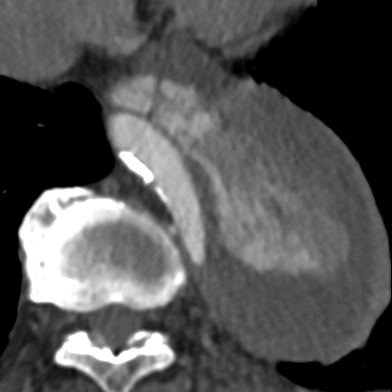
CT angiography of the chest, axial slice.
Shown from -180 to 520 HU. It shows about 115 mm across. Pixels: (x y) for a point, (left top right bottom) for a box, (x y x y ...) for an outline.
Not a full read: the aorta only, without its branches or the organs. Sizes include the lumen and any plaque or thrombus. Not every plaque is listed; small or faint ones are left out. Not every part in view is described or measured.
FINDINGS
Descending aorta (109 78 373 360): aneurysm with dissection, cut lengthwise, about 54 mm wide. True lumen: outline (119 112 142 117 179 149 204 220 201 264 191 261 180 231 173 229 171 190 164 188 164 179 132 145 114 145 109 119). False lumen: outline (137 78 147 78 147 113 114 102 116 89); outline (165 80 195 92 192 112 200 109 217 118 213 132 205 132 202 140 194 138 186 151 176 136 169 136 168 130 154 120 159 106 168 100 161 89); outline (193 150 215 165 228 194 238 185 251 208 252 193 259 191 268 218 279 224 281 245 297 233 309 254 318 256 318 268 294 272 281 264 259 269 245 262 225 242 212 179 191 156). Non-calcified wall material: (275 305). Calcified plaque: (141 169).
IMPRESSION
Aneurysm with dissection of the descending aorta. Calcified plaque.